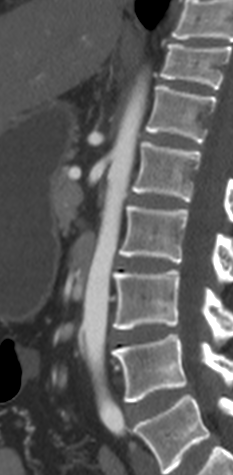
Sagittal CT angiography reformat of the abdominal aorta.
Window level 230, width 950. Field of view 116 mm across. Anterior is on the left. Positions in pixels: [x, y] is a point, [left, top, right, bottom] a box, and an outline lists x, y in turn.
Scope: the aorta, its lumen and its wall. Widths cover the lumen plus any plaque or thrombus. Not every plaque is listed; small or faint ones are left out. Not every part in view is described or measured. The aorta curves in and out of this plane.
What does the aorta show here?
Aorta from the diaphragm to the abdominal part outline [136, 98, 141, 98, 138, 108, 139, 115, 132, 135, 130, 160, 123, 195, 118, 206, 114, 247, 106, 277, 103, 340, 100, 345, 99, 358, 92, 359, 89, 355, 84, 326, 87, 292, 108, 205, 111, 184, 108, 175, 114, 164, 111, 157, 120, 142, 126, 115]: unremarkable, cut off-center by this plane.